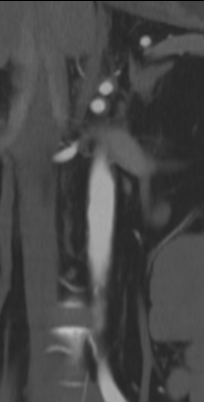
Coronal CT angiogram reformat of the abdominal aorta.
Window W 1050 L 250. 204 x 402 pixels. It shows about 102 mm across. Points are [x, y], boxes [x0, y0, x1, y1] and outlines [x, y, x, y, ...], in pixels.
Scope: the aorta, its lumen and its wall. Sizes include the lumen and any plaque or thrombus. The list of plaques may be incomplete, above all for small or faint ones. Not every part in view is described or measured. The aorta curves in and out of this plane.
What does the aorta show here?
Abdominal aorta [88, 152, 118, 283]: single lumen, without aneurysm or stenosis, greatest width here about 14 mm. Non-calcified wall material: [111, 169], near 40 HU.